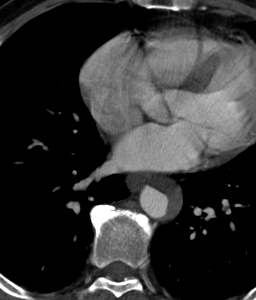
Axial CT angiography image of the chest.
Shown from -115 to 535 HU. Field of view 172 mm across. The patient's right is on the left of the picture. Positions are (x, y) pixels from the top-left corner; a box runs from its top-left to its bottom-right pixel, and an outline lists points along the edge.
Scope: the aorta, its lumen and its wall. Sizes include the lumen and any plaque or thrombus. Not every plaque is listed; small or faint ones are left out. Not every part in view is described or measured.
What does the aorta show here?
[{"segment": "descending thoracic aorta", "location": "outline (159, 175) (168, 175) (175, 179) (181, 189) (181, 208) (178, 215) (172, 220) (158, 220) (153, 218) (140, 205) (140, 189) (150, 178)", "finding": "non-enhancing thickening of the wall that narrows the lumen", "size": "about 30 mm across", "lumen": "outline (146, 186) (166, 197) (167, 203) (163, 215) (157, 217) (151, 216) (141, 205) (141, 194), on the right posterior side, taking 40% of the vessel's area", "wall thickening": "(164, 184), along the left anterior wall, about 40 HU"}]